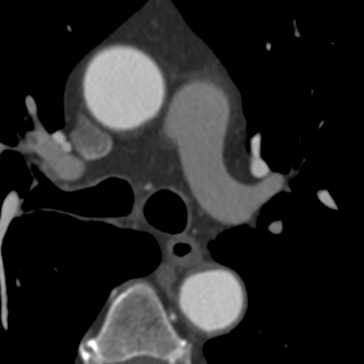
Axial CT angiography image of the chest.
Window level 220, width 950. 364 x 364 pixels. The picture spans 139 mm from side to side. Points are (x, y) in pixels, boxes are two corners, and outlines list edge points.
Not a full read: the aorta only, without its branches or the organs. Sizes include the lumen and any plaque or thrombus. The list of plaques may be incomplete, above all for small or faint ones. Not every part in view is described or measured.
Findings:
Ascending aorta (86, 49)-(161, 126): single lumen, without aneurysm or stenosis, 30 x 29 mm. Lumen: about 430 HU.
Descending thoracic aorta (181, 271)-(240, 328): not aneurysmal, dissected or narrowed, 23 x 22 mm.
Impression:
No aneurysm, dissection or stenosis here.